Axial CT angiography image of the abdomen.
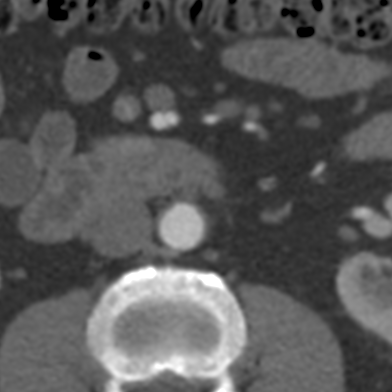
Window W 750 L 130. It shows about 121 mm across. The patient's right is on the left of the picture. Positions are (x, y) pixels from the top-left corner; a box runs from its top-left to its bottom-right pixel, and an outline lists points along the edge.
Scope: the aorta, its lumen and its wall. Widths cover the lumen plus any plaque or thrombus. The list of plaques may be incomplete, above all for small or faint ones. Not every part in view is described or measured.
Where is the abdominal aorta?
Outline (177, 204) (190, 206) (201, 219) (201, 233) (190, 246) (172, 246) (161, 235) (163, 218).
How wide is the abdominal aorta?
About 13 mm across.
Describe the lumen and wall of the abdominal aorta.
Contrast-filled lumen: near 290 HU.
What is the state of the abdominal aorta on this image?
Normal.